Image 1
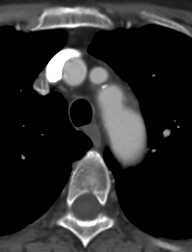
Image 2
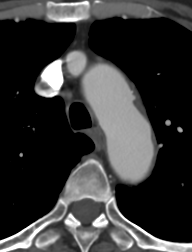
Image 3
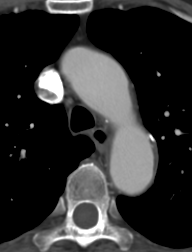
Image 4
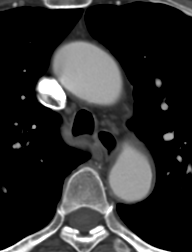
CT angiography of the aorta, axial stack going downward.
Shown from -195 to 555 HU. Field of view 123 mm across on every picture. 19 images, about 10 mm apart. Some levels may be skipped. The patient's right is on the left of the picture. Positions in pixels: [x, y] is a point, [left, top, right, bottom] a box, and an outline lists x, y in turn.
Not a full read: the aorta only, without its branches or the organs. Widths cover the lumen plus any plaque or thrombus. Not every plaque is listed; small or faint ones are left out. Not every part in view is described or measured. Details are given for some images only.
Image 4. Ascending aorta [53, 42, 121, 104]: borderline in width, below aneurysm size; no dissection or stenosis, about 36 mm wide, cut at a slant. Descending thoracic aorta [108, 139, 152, 201]: not aneurysmal, dissected or narrowed, short axis about 28 mm (oblique cut). Non-calcified wall material: [114, 159], on the right anterior side; [135, 144], on the anterior side.
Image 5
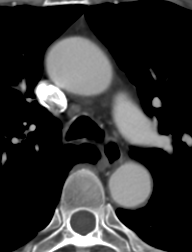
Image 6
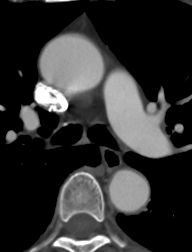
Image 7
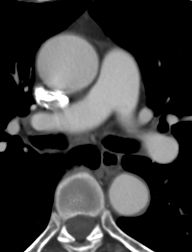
Image 5. Ascending aorta [46, 36, 111, 98]: mildly dilated, measuring 44 by 38 mm. Non-calcified wall material: [73, 96], on the posterior side. Descending thoracic aorta [108, 162, 150, 206]: no aneurysm, dissection or stenosis, about 28 mm across.
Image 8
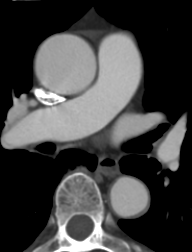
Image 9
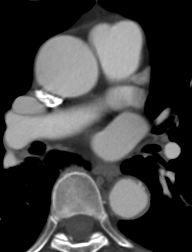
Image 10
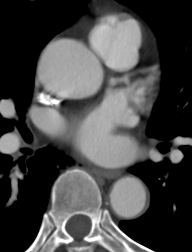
Image 8. Ascending aorta [35, 34, 96, 94]: mildly dilated, diameter about 40 mm. Descending thoracic aorta [108, 177, 147, 216]: single lumen, without aneurysm or stenosis, 26 x 26 mm.
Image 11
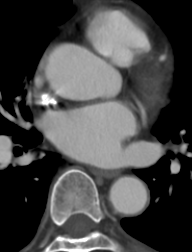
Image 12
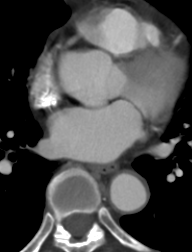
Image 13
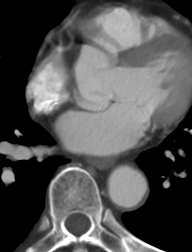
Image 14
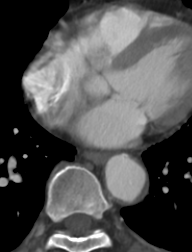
Image 13. Descending thoracic aorta [106, 165, 148, 208]: no aneurysm, dissection or stenosis, about 29 mm across.
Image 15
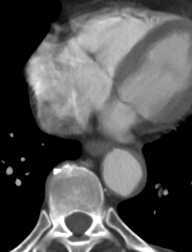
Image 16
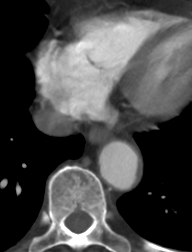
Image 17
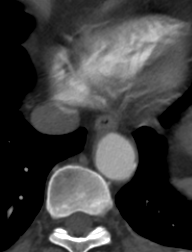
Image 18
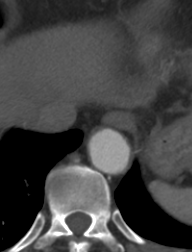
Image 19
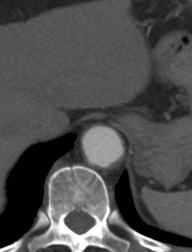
Image 19. Aorta [82, 126, 124, 167]: no aneurysm, dissection or stenosis, diameter about 27 mm.
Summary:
Mild dilatation of the aorta, seen from images 5 to 18. No dissection or stenosis on these images. Atherosclerosis, with calcified and non-calcified wall material.